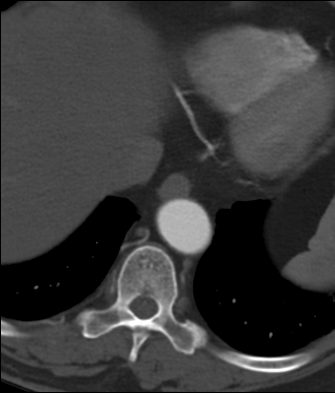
Transverse CT angiogram image through the aorta.
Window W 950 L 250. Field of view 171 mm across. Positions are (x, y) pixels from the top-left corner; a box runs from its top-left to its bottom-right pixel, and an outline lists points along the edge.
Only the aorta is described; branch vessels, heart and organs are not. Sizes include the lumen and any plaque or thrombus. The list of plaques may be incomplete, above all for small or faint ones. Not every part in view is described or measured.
Aorta:
Aorta outline (176, 199) (186, 199) (198, 204) (206, 214) (210, 227) (209, 240) (198, 251) (180, 251) (173, 247) (160, 232) (159, 212) (166, 203): no aneurysm, dissection or stenosis, about 25 mm wide, cut at a slant.
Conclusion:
No aneurysm, dissection or stenosis here.